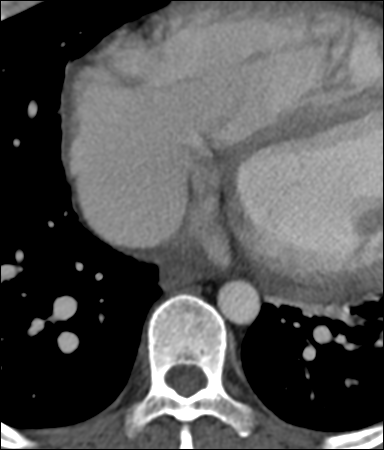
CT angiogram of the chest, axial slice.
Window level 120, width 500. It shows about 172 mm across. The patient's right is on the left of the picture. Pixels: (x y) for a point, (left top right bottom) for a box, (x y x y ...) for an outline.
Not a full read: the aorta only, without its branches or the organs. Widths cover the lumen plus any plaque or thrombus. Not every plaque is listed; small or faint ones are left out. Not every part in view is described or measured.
FINDINGS
Descending aorta (221 284 257 321): unremarkable, about 17 mm across.
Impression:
Normal aorta here.